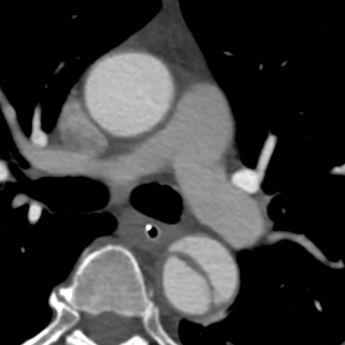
CT angiogram of the chest, axial slice.
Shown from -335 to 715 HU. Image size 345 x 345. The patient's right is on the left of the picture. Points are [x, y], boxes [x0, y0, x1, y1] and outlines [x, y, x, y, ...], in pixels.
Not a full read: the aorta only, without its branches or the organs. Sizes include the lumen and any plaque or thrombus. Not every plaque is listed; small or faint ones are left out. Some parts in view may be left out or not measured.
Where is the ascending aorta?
[85, 54, 171, 136].
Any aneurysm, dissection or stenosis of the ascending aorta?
No aneurysm, dissection or stenosis.
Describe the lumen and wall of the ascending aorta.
Lumen: about 430 HU.
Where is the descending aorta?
[163, 235, 236, 313].
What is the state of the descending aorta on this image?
Dissected, with a true and a false lumen.
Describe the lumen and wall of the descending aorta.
True lumen: outline [171, 256, 185, 261, 189, 268, 206, 280, 210, 301, 202, 313, 185, 313, 165, 296, 163, 266], along the right posterior wall. False lumen: outline [187, 235, 200, 235, 219, 242, 231, 257, 236, 266, 236, 286, 226, 301, 213, 300, 216, 289, 200, 264, 183, 251, 172, 251, 172, 245], along the left anterior wall, about 390 HU.
The ascending aorta is spared here and on the rest of the scan: Stanford type B.